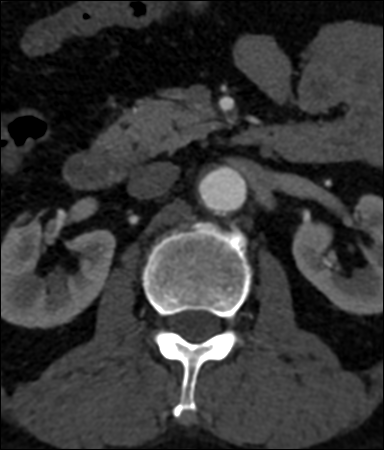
Axial CT angiography image of the abdomen.
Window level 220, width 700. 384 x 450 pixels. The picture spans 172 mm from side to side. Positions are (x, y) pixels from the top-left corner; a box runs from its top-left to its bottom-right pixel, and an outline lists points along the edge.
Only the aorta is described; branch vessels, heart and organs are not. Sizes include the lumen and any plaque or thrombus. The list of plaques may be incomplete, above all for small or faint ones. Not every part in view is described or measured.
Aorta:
Abdominal aorta (197, 164)-(243, 215): single lumen, without aneurysm or stenosis, measuring 25 by 21 mm. Lumen: outline (221, 168) (232, 170) (243, 181) (243, 200) (230, 209) (209, 206) (200, 190) (203, 180), about 320 HU. Non-calcified wall material: outline (208, 164) (221, 164) (221, 167) (197, 183) (198, 173), along the right anterior wall.
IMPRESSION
No aneurysm, dissection or stenosis here. Non-calcified plaque or thrombus.